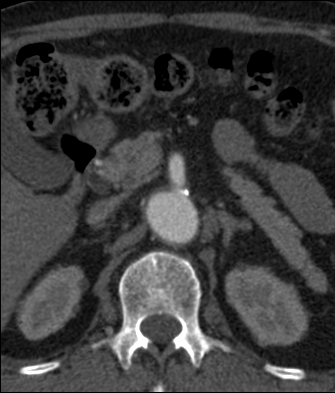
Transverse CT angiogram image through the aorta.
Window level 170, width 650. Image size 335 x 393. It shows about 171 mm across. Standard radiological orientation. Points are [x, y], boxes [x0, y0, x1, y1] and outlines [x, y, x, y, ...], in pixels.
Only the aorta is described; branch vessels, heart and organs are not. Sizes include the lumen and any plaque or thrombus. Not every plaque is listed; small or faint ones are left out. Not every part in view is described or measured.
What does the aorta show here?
Aorta: [145, 191, 195, 241]
- finding: no aneurysm, dissection or stenosis
- size: short axis about 24 mm (oblique cut)
- contrast-filled lumen: about 250 HU
- calcified plaque: [186, 192], on the left anterior side